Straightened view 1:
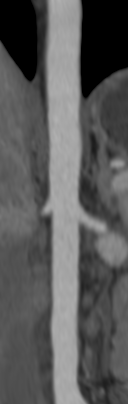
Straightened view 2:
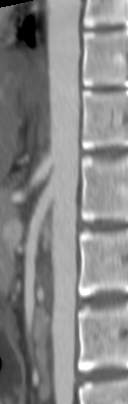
Straightened (curved planar) CT angiogram reformats of the aorta in two planes at right angles.
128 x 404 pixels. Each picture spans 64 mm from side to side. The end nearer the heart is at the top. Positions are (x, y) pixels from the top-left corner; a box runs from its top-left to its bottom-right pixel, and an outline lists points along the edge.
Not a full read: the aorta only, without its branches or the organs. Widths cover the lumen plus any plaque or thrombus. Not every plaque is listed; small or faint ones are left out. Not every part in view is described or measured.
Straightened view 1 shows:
Aorta from the descending thoracic part to the abdominal part (48, 0)-(84, 403): normal, greatest width here about 15 mm.
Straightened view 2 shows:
Aorta from the descending thoracic part to the abdominal part (44, 0)-(79, 403): single lumen, without aneurysm or stenosis, greatest width here about 14 mm.
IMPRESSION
No aneurysm, dissection or stenosis here.